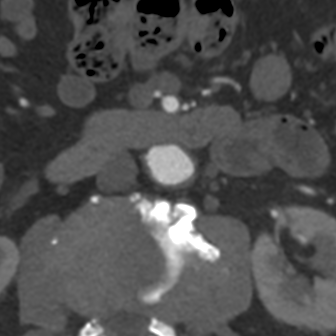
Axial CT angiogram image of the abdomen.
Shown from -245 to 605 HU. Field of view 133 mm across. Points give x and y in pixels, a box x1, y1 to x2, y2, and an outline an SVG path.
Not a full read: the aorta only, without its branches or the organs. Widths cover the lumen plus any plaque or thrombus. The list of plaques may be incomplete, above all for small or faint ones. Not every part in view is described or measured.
FINDINGS
Abdominal aorta outline M163 144L178 145L194 159L197 175L188 185H163L151 176L146 165L147 151L153 145Z: single lumen, without aneurysm or stenosis, short axis about 16 mm (oblique cut). Lumen: near 370 HU.
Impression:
No aneurysm, dissection or stenosis here.